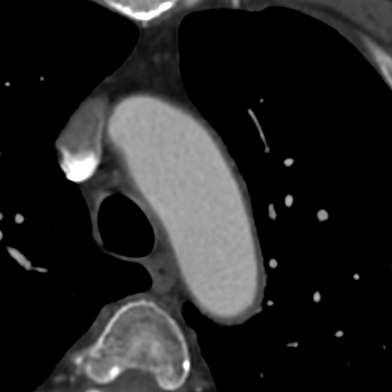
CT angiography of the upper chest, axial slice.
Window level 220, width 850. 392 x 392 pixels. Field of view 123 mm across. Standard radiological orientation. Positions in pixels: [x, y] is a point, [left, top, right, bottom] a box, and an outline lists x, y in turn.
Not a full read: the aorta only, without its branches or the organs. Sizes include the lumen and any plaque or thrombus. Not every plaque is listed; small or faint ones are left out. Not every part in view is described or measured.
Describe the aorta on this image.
[{"segment": "aortic arch", "location": "outline [136, 97, 165, 103, 198, 124, 218, 150, 240, 193, 252, 244, 254, 292, 250, 302, 233, 315, 213, 313, 198, 300, 183, 274, 168, 229, 138, 186, 123, 148, 111, 136, 115, 110, 124, 101]", "finding": "no aneurysm, dissection or stenosis", "size": "cut lengthwise, about 27 mm wide"}]